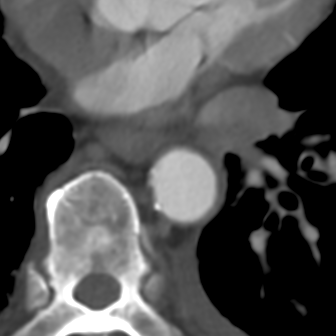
Transverse CT angiography image through the chest.
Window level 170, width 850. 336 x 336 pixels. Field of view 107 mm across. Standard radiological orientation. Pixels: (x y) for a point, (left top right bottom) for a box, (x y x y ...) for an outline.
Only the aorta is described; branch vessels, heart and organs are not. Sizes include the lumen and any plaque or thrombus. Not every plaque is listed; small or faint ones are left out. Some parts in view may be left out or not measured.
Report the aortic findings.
Descending aorta (145 147 222 222): not aneurysmal, dissected or narrowed, about 24 mm across. Calcified plaque: (157 206), along the right posterior wall.